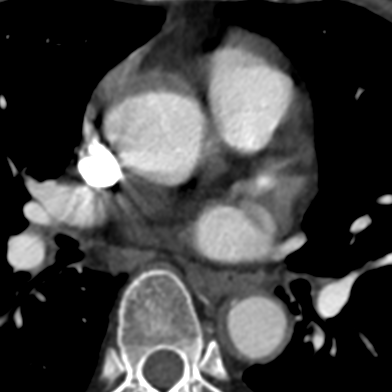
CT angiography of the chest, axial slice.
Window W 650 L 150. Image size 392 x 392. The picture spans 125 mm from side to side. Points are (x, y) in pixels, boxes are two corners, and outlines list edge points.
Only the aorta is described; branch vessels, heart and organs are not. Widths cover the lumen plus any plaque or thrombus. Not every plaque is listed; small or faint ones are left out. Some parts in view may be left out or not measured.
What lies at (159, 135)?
Contrast-filled lumen of the ascending aorta.
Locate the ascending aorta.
(107, 94)-(200, 181).
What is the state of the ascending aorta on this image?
Single lumen, without aneurysm or stenosis.
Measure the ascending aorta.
About 30 mm across.
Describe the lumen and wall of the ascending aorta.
Contrast-filled lumen: near 330 HU.
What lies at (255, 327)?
Contrast-filled lumen of the descending aorta.
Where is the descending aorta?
(220, 291)-(289, 359).
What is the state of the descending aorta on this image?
No aneurysm, dissection or stenosis.
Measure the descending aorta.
Measuring 22 by 22 mm.
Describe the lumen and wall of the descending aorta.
Contrast-filled lumen: outline (246, 299) (265, 299) (274, 306) (274, 313) (282, 316) (280, 338) (267, 353) (250, 355) (242, 351) (231, 334) (231, 310), about 290 HU. Non-calcified wall material: outline (226, 307) (230, 308) (228, 326) (238, 353) (227, 347) (220, 333) (220, 317), along the right wall; outline (246, 291) (269, 293) (282, 304) (289, 317) (285, 341) (281, 340) (281, 310) (265, 298) (235, 301) (235, 297), along the left anterior wall.